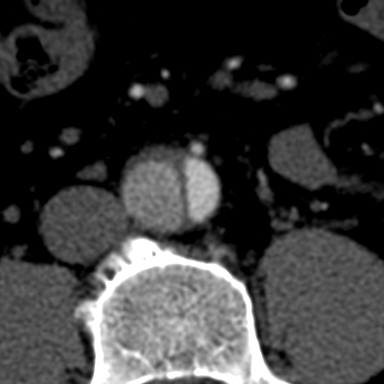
Axial CT angiography image of the abdomen.
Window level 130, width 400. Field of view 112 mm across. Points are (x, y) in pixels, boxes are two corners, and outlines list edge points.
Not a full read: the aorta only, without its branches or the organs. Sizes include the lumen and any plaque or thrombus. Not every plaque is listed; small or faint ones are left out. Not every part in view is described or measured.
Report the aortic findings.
Abdominal aorta: outline (153, 146) (184, 148) (202, 159) (217, 176) (217, 206) (200, 223) (177, 230) (154, 230) (142, 225) (126, 209) (123, 176) (128, 164) (142, 150)
- finding: dissection
- size: measuring 29 by 25 mm
- true lumen: outline (186, 157) (202, 159) (217, 176) (217, 206) (201, 222) (192, 219) (183, 174), on the left side
- false lumen: outline (149, 160) (169, 163) (178, 172) (182, 216) (174, 230) (157, 223) (147, 225) (146, 217) (131, 214) (123, 201) (123, 186) (130, 172), on the right side, near 120 HU
- non-calcified plaque or thrombus: (167, 154), along the anterior wall